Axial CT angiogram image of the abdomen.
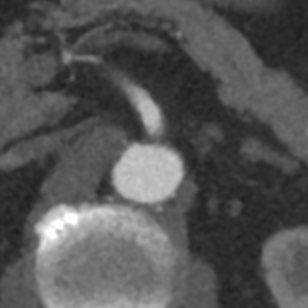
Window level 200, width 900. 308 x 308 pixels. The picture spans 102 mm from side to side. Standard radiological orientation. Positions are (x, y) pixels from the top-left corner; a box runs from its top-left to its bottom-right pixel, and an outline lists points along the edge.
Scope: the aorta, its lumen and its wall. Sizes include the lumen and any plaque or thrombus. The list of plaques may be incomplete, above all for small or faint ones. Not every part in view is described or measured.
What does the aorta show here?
Abdominal aorta: (113, 144)-(181, 202)
- finding: single lumen, without aneurysm or stenosis
- size: measuring 23 by 20 mm
- lumen: near 410 HU